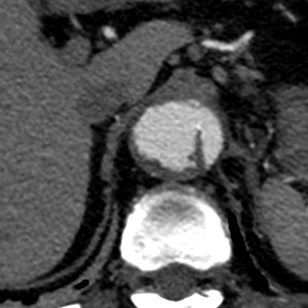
Axial CT angiography image of the aorta.
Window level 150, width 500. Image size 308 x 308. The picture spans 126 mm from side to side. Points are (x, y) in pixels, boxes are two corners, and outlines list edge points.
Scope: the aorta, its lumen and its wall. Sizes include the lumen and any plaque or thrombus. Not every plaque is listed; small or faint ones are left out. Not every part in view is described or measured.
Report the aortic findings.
[{"segment": "aorta", "location": "(135, 100)-(221, 169)", "finding": "dissected, with a true and a false lumen", "size": "36 x 28 mm", "true lumen": "outline (189, 100) (193, 110) (188, 115) (193, 117) (189, 128) (195, 128) (196, 135) (194, 150) (186, 158) (193, 164) (172, 169) (141, 153) (135, 143) (135, 131) (141, 128) (135, 126) (140, 118) (144, 120) (152, 106) (167, 102) (178, 113) (176, 103), along the right wall, near 250 HU", "false lumen": "(209, 140), on the left side, about 260 HU"}]